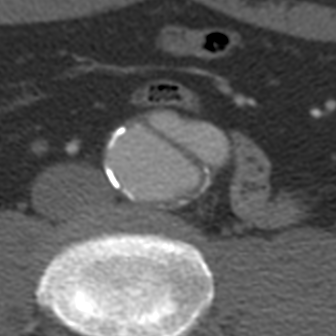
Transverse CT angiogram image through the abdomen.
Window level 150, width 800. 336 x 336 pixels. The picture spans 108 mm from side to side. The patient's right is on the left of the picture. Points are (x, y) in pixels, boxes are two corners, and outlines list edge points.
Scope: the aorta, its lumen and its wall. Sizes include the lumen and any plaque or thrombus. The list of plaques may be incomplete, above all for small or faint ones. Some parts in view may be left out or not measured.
Aorta:
Abdominal aorta (105, 111)-(229, 208): dissection, with two lumens, 41 x 32 mm. True lumen: outline (165, 112) (185, 126) (196, 122) (216, 128) (225, 137) (227, 155) (220, 162) (205, 162) (186, 143) (154, 127) (149, 118), on the left anterior side, about 190 HU. False lumen: outline (136, 126) (143, 126) (145, 132) (155, 134) (187, 159) (198, 171) (196, 183) (162, 200) (139, 200) (128, 193) (124, 189) (126, 184) (120, 184) (106, 162) (107, 150) (112, 140), on the right posterior side, near 190 HU. Non-calcified plaque or thrombus: (189, 155), on the left side; (190, 196), on the posterior side; (217, 172), on the left side. Wall calcification: (110, 144), on the right side; (112, 179), along the right wall; (121, 130), on the right anterior side; (129, 194), on the right posterior side.
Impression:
Dissection of the abdominal aorta. Aortic wall calcification.